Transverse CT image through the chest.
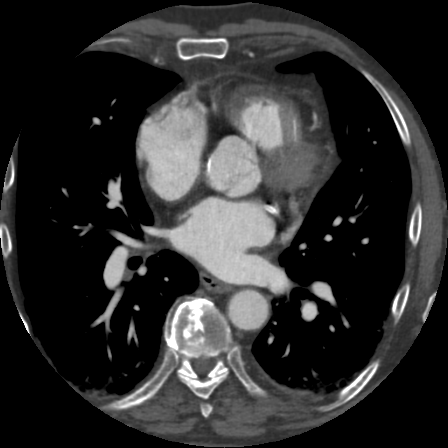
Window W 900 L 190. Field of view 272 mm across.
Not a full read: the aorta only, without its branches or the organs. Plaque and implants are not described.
In view: proximal ascending aorta and descending thoracic aorta.
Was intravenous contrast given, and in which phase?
Contrast-enhanced, arterial phase. Attenuation in the aorta is near 360 HU.
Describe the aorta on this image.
No aneurysm or dissection.